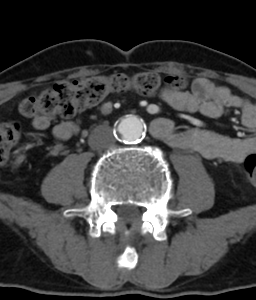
CT angiography of the abdomen, axial slice.
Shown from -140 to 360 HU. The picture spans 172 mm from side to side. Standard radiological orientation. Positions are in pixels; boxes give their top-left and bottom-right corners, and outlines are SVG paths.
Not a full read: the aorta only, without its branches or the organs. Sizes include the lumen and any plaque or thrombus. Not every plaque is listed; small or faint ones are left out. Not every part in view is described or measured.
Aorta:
Abdominal aorta x1=113 y1=113 x2=146 y2=143: no aneurysm, dissection or stenosis, 22 x 21 mm. Patent lumen: outline M128 115L136 116L143 122L140 137L130 141L122 139V134L116 129L121 119Z, near 240 HU. Calcified plaque: (x=137, y=141), along the posterior wall.
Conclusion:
No aneurysm, dissection or stenosis here. Atherosclerosis, with calcified plaque.